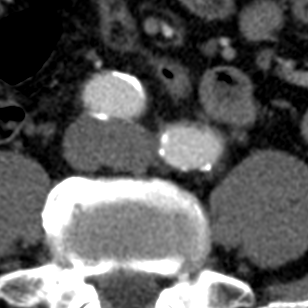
CT angiogram of the lower abdomen, axial slice.
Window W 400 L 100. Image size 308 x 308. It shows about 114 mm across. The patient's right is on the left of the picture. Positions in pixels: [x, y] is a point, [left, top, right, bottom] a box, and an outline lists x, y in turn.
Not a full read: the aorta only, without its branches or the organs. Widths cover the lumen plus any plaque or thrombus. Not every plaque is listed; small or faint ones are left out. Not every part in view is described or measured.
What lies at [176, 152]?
Lumen of the left iliac artery.
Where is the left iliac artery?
[178, 147].
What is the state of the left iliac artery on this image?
No dissection or stenosis seen.